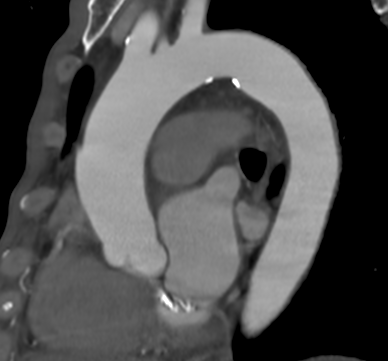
Oblique sagittal (candy-cane) CT angiography reformat of the thoracic aorta.
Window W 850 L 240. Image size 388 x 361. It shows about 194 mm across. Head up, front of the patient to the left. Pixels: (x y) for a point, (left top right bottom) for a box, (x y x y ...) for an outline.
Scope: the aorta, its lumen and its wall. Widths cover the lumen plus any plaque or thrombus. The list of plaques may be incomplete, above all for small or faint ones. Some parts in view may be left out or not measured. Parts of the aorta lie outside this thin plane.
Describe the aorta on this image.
Aorta from the ascending part to the descending thoracic part (77 32 336 328): not aneurysmal, dissected or narrowed, up to about 32 mm wide on this picture. Wall calcification: (209 80); (235 81).